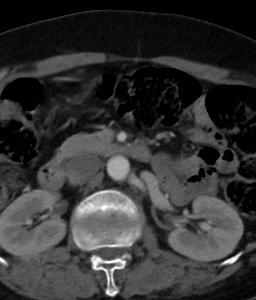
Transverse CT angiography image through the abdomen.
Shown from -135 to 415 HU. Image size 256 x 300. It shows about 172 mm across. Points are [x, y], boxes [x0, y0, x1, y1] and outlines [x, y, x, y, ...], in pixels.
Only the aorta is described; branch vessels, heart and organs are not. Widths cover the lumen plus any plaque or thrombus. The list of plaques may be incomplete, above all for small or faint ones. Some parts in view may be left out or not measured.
Aorta:
Abdominal aorta [108, 157, 128, 178]: not aneurysmal, dissected or narrowed, 15 x 14 mm.
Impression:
No aneurysm, dissection or stenosis here.